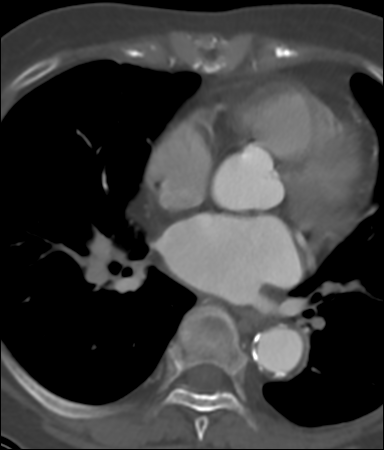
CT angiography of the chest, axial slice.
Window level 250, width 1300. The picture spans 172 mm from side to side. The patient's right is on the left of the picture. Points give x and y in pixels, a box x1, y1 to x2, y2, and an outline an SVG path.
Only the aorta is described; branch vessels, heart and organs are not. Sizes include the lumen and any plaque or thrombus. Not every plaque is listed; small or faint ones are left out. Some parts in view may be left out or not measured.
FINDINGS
Descending aorta x1=254 y1=323 x2=305 y2=377: single lumen, without aneurysm or stenosis, about 24 mm across. Patent lumen: (x=280, y=350), about 470 HU. Wall calcification: (x=255, y=356), along the right posterior wall; (x=256, y=338), on the right anterior side; (x=281, y=373), along the posterior wall.
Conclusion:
No aneurysm, dissection or stenosis here. Atherosclerosis, with calcified plaque.